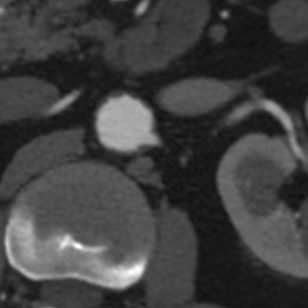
CT angiography of the abdomen, axial slice.
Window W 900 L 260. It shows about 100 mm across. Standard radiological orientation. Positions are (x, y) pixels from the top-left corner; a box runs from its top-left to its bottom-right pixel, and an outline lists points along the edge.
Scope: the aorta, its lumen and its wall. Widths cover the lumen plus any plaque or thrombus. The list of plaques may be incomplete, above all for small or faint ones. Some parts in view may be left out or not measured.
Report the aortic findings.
Abdominal aorta (97, 97)-(151, 150): single lumen, without aneurysm or stenosis, diameter about 18 mm.